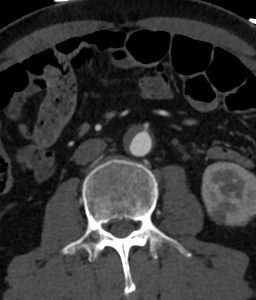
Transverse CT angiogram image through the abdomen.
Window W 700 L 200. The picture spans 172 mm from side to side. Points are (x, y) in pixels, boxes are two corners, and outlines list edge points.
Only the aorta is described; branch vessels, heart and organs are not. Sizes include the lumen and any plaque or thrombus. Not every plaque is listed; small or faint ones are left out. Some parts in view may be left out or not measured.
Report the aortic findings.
Abdominal aorta outline (135, 124) (146, 127) (152, 137) (150, 148) (143, 155) (135, 155) (128, 152) (122, 142) (125, 130): not aneurysmal, dissected or narrowed, about 21 mm across. Lumen: outline (144, 130) (150, 138) (150, 148) (143, 155) (133, 154) (130, 150) (131, 142) (138, 133), along the left posterior wall, near 320 HU. Non-calcified wall material: (130, 133), on the right anterior side.